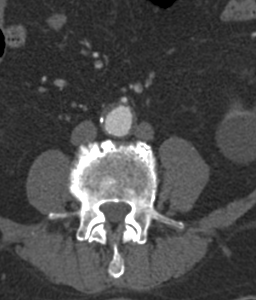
Transverse CT angiography image through the abdomen.
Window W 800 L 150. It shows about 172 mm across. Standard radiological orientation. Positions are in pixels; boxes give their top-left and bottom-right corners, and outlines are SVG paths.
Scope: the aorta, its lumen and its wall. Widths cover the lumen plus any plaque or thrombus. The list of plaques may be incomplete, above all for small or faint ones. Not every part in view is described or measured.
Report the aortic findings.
Abdominal aorta outline M112 104H124L128 106L135 115V125L133 129L124 136H112L108 134L101 125V115L103 111Z: not aneurysmal, dissected or narrowed, about 23 mm across. Patent lumen: (x=119, y=121). Non-calcified wall material: outline M112 104L119 105L108 112L104 119L101 118L103 111Z, on the right anterior side, about 30 HU. Wall calcification: (x=101, y=120), along the right wall.